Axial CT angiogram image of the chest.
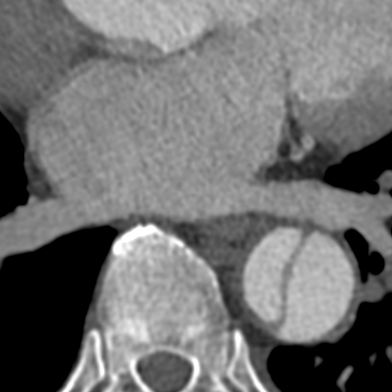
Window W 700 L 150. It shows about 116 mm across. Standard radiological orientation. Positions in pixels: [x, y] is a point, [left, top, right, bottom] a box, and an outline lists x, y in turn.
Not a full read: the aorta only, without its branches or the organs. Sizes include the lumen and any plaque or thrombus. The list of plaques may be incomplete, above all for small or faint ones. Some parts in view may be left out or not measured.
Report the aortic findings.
Descending aorta: outline [279, 228, 329, 239, 350, 267, 353, 287, 348, 304, 339, 320, 318, 336, 279, 336, 260, 319, 245, 297, 249, 256, 267, 235]
- finding: dissected, with a true and a false lumen
- size: diameter about 32 mm
- true lumen: outline [279, 228, 297, 230, 299, 239, 280, 274, 280, 315, 266, 320, 247, 301, 245, 267, 254, 249], on the right side, about 300 HU
- false lumen: [320, 289], along the left wall, near 300 HU